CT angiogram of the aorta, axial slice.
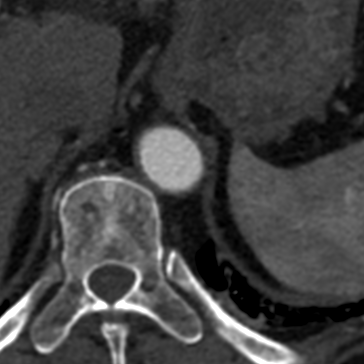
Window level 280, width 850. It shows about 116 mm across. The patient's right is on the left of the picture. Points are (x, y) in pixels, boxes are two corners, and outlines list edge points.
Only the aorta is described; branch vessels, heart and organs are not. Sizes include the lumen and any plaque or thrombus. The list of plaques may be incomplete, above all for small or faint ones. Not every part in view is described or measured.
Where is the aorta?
(139, 128)-(201, 190).
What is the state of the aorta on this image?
No aneurysm, dissection or stenosis.
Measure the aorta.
Measuring 22 by 18 mm.
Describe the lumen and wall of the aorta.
Patent lumen: near 410 HU.